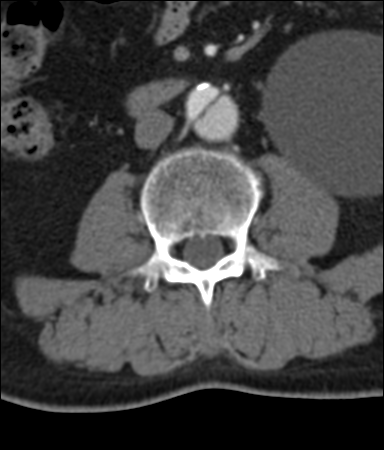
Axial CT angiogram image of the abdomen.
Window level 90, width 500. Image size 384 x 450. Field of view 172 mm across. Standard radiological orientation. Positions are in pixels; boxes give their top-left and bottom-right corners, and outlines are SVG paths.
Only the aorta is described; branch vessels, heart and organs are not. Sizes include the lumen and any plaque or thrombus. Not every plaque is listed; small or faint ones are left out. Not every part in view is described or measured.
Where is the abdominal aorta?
Outline M201 83H208L224 96L236 111L233 129L227 135L207 137L195 128L194 122L188 116L189 96Z.
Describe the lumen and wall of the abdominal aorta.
True lumen: outline M213 89L217 94L194 119H191L188 116V100L191 93Z, on the right anterior side, about 220 HU. False lumen: (x=219, y=121), along the left posterior wall, about 180 HU. Wall calcification: (x=203, y=86), along the anterior wall.
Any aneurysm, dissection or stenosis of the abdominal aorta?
Dissection, with two lumens.
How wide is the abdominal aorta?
26 x 20 mm.